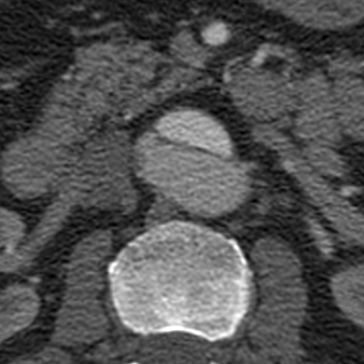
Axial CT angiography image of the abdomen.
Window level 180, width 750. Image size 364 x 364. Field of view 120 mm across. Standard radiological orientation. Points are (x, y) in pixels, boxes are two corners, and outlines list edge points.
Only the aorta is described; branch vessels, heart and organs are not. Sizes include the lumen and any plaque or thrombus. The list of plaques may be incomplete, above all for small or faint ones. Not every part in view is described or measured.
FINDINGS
Abdominal aorta (131, 109)-(255, 216): dissection, with two lumens, short axis about 32 mm (oblique cut). True lumen: outline (178, 111) (197, 111) (221, 125) (228, 136) (222, 142) (230, 143) (232, 154) (221, 157) (209, 151) (205, 144) (188, 146) (185, 141) (176, 142) (160, 136) (156, 128) (158, 121), on the anterior side, about 270 HU. False lumen: outline (152, 145) (210, 154) (217, 164) (240, 168) (236, 181) (246, 186) (238, 195) (240, 201) (211, 214) (185, 208) (172, 195) (166, 196) (168, 187) (145, 180) (153, 172) (143, 170) (147, 160) (140, 149), on the posterior side, about 180 HU. Non-calcified wall material: (135, 156), on the right side; (151, 128), on the right anterior side; outline (248, 167) (255, 171) (255, 188) (250, 200) (236, 210) (235, 204) (241, 202) (243, 192) (249, 189) (245, 185), on the left posterior side.
Summary:
Dissection of the abdominal aorta.